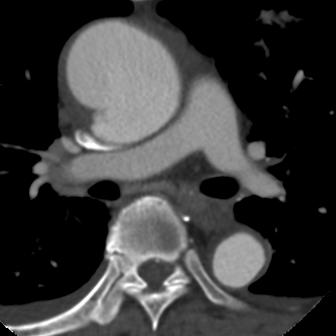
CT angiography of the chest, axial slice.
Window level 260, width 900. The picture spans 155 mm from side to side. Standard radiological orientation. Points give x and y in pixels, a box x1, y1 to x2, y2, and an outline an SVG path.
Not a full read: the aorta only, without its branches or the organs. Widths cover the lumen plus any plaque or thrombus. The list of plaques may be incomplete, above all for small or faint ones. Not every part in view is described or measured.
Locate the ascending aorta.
Outline M106 21H119L141 30L158 41L170 56L177 72L178 95L174 113L157 130L128 143L107 142L93 130L76 124L66 112L61 98L62 51L66 42L77 32Z.
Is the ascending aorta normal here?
Aneurysmal.
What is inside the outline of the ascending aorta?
Patent lumen: about 370 HU. Non-calcified wall material: outline M74 34H77V39L68 53L67 79L78 101L98 110L93 115V124L89 129L76 124L69 117L61 98L62 51Z, on the right side.
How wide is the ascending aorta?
About 56 mm across.
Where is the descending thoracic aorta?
Outline M233 228H248L254 231L267 247V262L263 270L244 285L237 287L223 284L214 276L213 269L214 247L219 238Z.
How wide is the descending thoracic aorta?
About 27 mm across.
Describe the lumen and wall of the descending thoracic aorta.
Patent lumen: near 390 HU. Non-calcified wall material: outline M233 228H248L254 231L263 239L265 246L248 233L242 232L219 241L224 233Z, on the anterior side.
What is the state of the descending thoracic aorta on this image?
Single lumen, without aneurysm or stenosis.